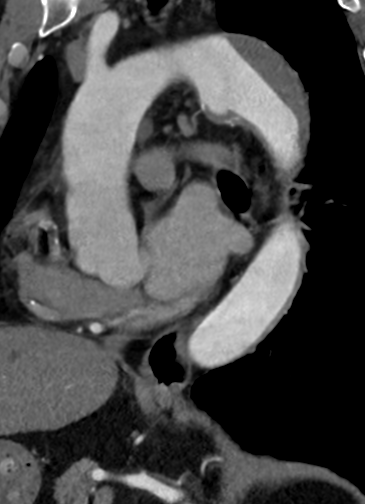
Oblique sagittal (candy-cane) CT angiogram reformat of the thoracic aorta.
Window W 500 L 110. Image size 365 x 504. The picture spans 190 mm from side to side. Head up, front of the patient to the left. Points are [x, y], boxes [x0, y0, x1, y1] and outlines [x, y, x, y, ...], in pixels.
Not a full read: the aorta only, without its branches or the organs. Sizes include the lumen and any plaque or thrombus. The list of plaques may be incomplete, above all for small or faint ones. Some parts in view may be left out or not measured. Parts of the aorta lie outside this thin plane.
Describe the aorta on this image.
Aorta from the ascending part to the arch: outline [152, 51, 157, 51, 167, 80, 141, 116, 127, 160, 124, 178, 126, 209, 132, 217, 136, 248, 77, 248, 70, 241, 69, 216, 67, 214, 67, 195, 73, 192, 64, 174, 63, 138, 70, 106, 85, 80, 89, 62, 115, 64, 127, 57, 128, 54, 143, 54]
- finding: borderline calibre in the ascending part; not dissected or narrowed
- size: greatest width here about 36 mm
Aorta from the arch to the descending thoracic part: outline [218, 32, 263, 41, 299, 77, 313, 123, 300, 169, 275, 169, 267, 148, 245, 125, 218, 125, 223, 118, 205, 117, 199, 90, 186, 75, 168, 80, 158, 52, 175, 47, 164, 46]
- finding: non-enhancing thickening of the wall
- size: up to about 44 mm wide on this picture
- lumen: outline [215, 36, 228, 42, 296, 119, 296, 145, 292, 146, 294, 154, 289, 160, 283, 162, 279, 159, 262, 131, 233, 109, 227, 108, 223, 113, 212, 111, 188, 76, 179, 72, 168, 78, 159, 51, 188, 48, 191, 43]
- wall thickening: outline [205, 105, 217, 114, 223, 114, 227, 109, 233, 110, 234, 113, 226, 118, 210, 118, 200, 110]; outline [218, 32, 254, 37, 279, 54, 299, 77, 310, 116, 308, 150, 300, 169, 275, 169, 256, 133, 247, 125, 232, 125, 239, 116, 247, 119, 287, 166, 297, 153, 297, 119, 229, 42, 216, 35]
Descending thoracic aorta: outline [287, 224, 296, 235, 296, 242, 299, 244, 299, 259, 295, 280, 283, 305, 255, 340, 241, 352, 218, 364, 207, 365, 197, 361, 189, 348, 190, 339, 194, 332, 238, 284, 277, 229]
- finding: single lumen, without aneurysm or stenosis
- size: greatest width here about 26 mm